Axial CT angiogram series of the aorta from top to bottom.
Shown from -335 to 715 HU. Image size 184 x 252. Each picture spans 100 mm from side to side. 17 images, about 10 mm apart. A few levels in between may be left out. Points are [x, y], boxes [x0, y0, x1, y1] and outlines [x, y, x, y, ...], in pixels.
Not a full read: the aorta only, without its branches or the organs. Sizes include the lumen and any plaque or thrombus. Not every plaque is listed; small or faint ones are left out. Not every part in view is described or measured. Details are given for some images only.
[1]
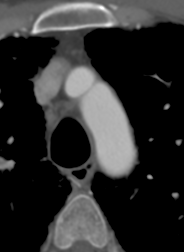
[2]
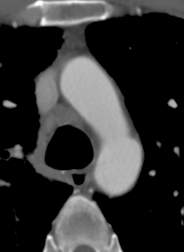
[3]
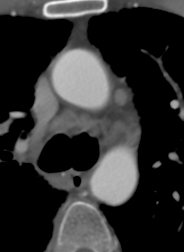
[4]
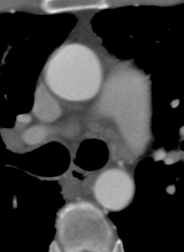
Image 1. Aortic arch outline [77, 67, 85, 67, 94, 75, 95, 80, 104, 83, 124, 113, 134, 149, 134, 157, 131, 165, 121, 174, 110, 174, 101, 166, 96, 156, 93, 133, 85, 122, 80, 108, 80, 99, 67, 94, 68, 74]: unremarkable, cut lengthwise, about 20 mm wide.
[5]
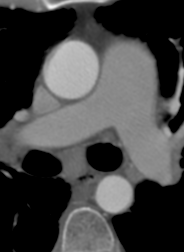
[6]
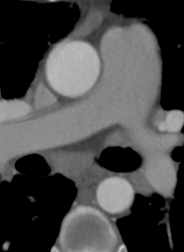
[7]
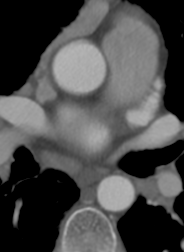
Image 7. Ascending aorta outline [77, 40, 84, 40, 92, 44, 100, 52, 104, 60, 105, 74, 103, 79, 94, 85, 79, 91, 68, 91, 54, 78, 53, 61, 64, 46]: unremarkable, measuring 29 by 27 mm. Descending aorta outline [110, 176, 126, 178, 134, 189, 134, 197, 131, 202, 121, 210, 108, 210, 98, 200, 98, 187]: normal, about 20 mm across.
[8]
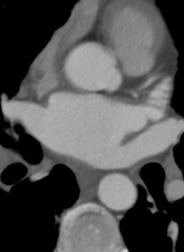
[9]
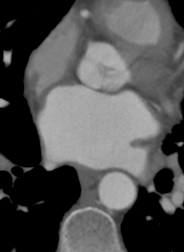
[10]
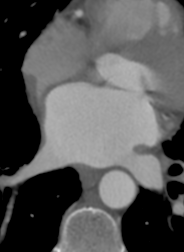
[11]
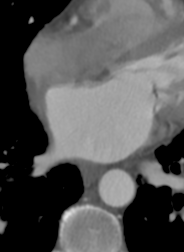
Image 10. Descending aorta outline [110, 171, 121, 172, 132, 179, 130, 195, 124, 206, 111, 207, 100, 196, 101, 179]: unremarkable, measuring 20 by 18 mm.
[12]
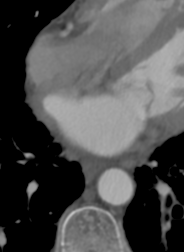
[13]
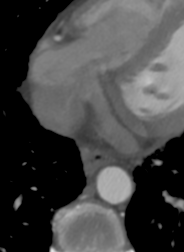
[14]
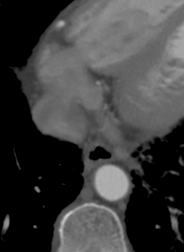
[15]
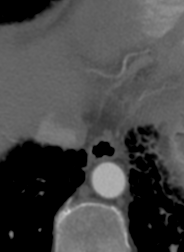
Image 15. Aorta outline [103, 162, 111, 162, 118, 166, 124, 175, 124, 187, 116, 196, 106, 197, 94, 189, 93, 171]: normal, about 19 mm across.
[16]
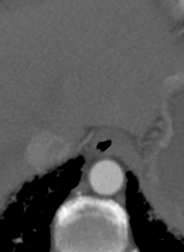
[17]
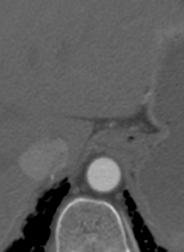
Image 16. Aorta outline [104, 160, 115, 162, 123, 175, 120, 186, 112, 193, 100, 193, 94, 189, 90, 182, 91, 169, 98, 162]: unremarkable, 19 x 18 mm.
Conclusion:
No aneurysm, dissection or stenosis on these images.